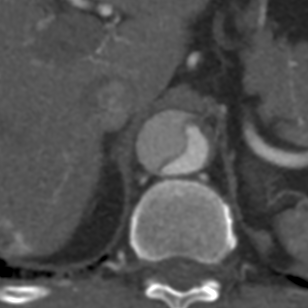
Transverse CT angiography image through the aorta.
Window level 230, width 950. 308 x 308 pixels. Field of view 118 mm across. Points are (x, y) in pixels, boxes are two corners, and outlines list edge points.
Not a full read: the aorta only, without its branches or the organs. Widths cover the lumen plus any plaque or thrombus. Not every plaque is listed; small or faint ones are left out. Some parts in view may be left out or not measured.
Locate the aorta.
(139, 112)-(215, 174).
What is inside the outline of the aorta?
True lumen: outline (187, 125) (196, 126) (206, 140) (205, 161) (195, 171) (162, 174) (162, 168) (176, 158) (179, 151) (185, 151), on the left posterior side. False lumen: (169, 134), along the right anterior wall, about 210 HU. Non-calcified wall material: outline (191, 118) (205, 123) (208, 137) (215, 140) (210, 158) (207, 157) (207, 140) (196, 125) (189, 124), on the left side.
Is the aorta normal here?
Dissected, with a true and a false lumen.
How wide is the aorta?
Measuring 30 by 24 mm.